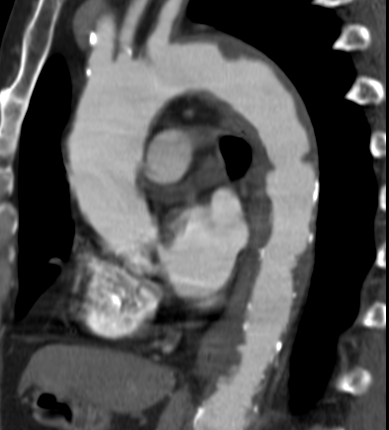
CT angiogram, oblique sagittal view along the aortic arch.
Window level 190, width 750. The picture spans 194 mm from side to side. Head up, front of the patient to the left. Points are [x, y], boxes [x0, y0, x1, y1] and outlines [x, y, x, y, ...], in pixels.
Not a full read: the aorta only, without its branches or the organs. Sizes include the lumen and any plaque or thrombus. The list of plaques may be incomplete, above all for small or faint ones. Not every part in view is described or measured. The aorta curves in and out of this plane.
Aorta:
Aorta from the ascending part to the diaphragm [66, 36, 318, 429]: mild dilatation in the arch, greatest width here about 38 mm. Non-calcified plaque or thrombus: outline [214, 38, 230, 38, 236, 46, 246, 46, 251, 53, 264, 56, 265, 59, 254, 59, 246, 55, 224, 57, 217, 43, 214, 42]; outline [241, 317, 244, 318, 241, 322, 243, 341, 235, 346, 237, 352, 241, 354, 239, 363, 230, 367, 229, 377, 219, 376, 216, 389, 208, 395, 212, 377, 217, 374, 220, 367, 220, 358, 228, 349, 230, 339, 239, 327]; outline [264, 194, 271, 201, 269, 214, 271, 232, 265, 245, 258, 246, 257, 234]. Wall calcification: [200, 412]; [278, 346]; [310, 237]; [315, 195].
Conclusion:
Mild dilatation of the aortic arch. Atherosclerosis, with calcified and non-calcified wall material.